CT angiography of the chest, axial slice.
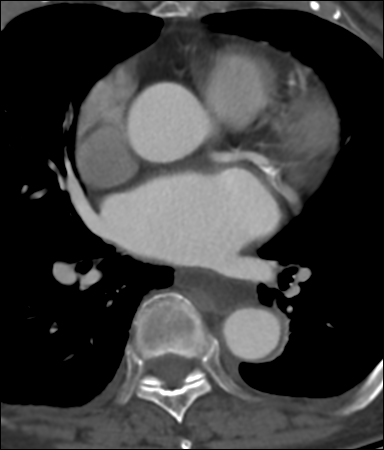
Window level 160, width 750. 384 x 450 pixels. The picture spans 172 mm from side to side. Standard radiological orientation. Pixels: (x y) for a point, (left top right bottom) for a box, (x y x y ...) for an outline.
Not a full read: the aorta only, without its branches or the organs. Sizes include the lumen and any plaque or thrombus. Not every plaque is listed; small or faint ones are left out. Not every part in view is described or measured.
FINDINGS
Descending thoracic aorta outline (243 309 274 311 281 318 281 344 264 359 252 359 235 354 228 344 225 335 227 319): not aneurysmal, dissected or narrowed, measuring 27 by 23 mm.
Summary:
No aneurysm, dissection or stenosis here.